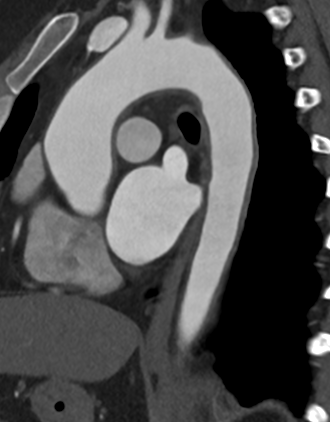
Oblique sagittal (candy-cane) CT angiography reformat of the thoracic aorta.
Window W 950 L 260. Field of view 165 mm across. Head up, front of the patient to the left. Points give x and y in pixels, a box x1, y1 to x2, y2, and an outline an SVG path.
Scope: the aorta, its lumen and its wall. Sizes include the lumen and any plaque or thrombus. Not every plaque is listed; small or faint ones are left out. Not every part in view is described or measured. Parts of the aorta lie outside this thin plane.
FINDINGS
Aorta from the ascending part to the descending thoracic part outline M155 36L189 38L213 49L250 106L252 157L236 232L203 320L185 340L182 304L213 177L210 127L200 98L168 86L121 110L111 127L113 168L102 200H69L44 150L47 129L77 80L124 38Z: no aneurysm, dissection or stenosis, up to about 32 mm wide on this picture.
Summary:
No aneurysm, dissection or stenosis here.